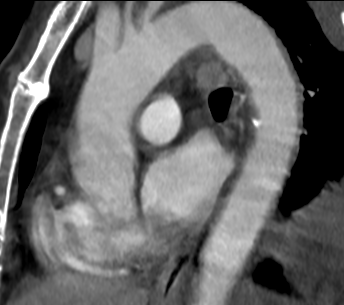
Oblique sagittal (candy-cane) CT angiogram reformat of the thoracic aorta.
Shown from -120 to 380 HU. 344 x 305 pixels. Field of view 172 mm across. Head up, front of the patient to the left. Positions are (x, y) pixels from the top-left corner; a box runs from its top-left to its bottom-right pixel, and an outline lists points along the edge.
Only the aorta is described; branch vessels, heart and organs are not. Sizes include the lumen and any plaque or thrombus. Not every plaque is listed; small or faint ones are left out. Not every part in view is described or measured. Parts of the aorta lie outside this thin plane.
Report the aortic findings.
Aorta from the ascending part to the descending thoracic part: outline (196, 1) (235, 3) (261, 21) (281, 50) (298, 106) (281, 189) (223, 304) (192, 304) (189, 295) (203, 273) (201, 255) (212, 227) (249, 152) (251, 88) (236, 68) (204, 39) (128, 115) (123, 141) (77, 139) (78, 106) (93, 58) (146, 20)
- finding: single lumen, without dissection or stenosis; this cut does not show the true width
- size: only partly in this plane
- non-calcified plaque or thrombus: outline (193, 283) (199, 289) (196, 301) (189, 296); outline (251, 103) (254, 105) (256, 115) (253, 118) (254, 144) (248, 149) (248, 123) (252, 117)